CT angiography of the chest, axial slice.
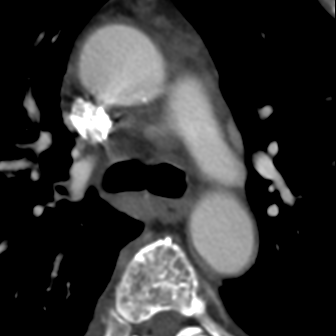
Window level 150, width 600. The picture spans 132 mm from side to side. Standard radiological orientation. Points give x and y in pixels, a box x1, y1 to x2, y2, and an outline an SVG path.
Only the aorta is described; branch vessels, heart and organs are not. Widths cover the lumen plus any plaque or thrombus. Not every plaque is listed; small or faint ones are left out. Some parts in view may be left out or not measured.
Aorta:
Ascending aorta outline M111 25H123L136 30L152 44L161 58V90L145 104L101 101L83 82L82 54L85 44L92 35Z: single lumen, without aneurysm or stenosis, about 32 mm across.
Descending aorta outline M210 194H239L250 208L258 227L256 263L236 277L214 279L187 254L186 222L198 204Z: single lumen, without aneurysm or stenosis, about 29 mm wide, cut at a slant. Lumen: outline M210 194L233 198L250 222V254L234 272L217 270L194 246L191 216L198 204Z, about 240 HU. Non-calcified plaque or thrombus: (x=200, y=260), along the posterior wall, about 70 HU.
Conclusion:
No aneurysm, dissection or stenosis here. Atherosclerosis, with non-calcified plaque or thrombus.